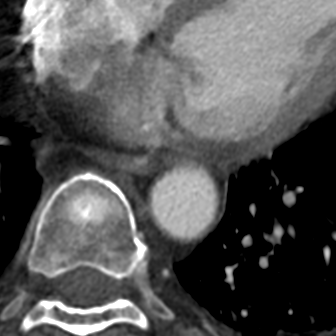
Transverse CT angiography image through the chest.
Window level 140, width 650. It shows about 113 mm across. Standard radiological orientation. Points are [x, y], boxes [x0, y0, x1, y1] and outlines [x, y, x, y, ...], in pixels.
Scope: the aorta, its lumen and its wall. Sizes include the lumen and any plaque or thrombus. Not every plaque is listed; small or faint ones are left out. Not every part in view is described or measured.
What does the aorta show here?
[{"segment": "descending thoracic aorta", "location": "[154, 171, 214, 235]", "finding": "no aneurysm, dissection or stenosis", "size": "measuring 23 by 21 mm"}]